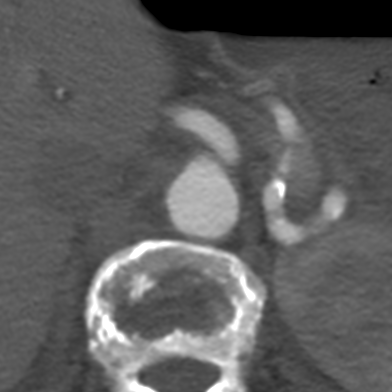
Axial CT angiography image of the aorta.
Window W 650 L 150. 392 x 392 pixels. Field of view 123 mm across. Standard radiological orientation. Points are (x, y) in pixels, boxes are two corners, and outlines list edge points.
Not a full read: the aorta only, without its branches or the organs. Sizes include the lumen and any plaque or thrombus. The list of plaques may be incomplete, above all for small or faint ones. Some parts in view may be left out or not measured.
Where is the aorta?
Outline (199, 159) (209, 159) (222, 170) (237, 198) (233, 224) (216, 237) (182, 231) (172, 221) (168, 207) (172, 183) (192, 161).
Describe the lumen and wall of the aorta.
Contrast-filled lumen: about 280 HU.
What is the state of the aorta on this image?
Single lumen, without aneurysm or stenosis.
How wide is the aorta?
About 23 mm across.